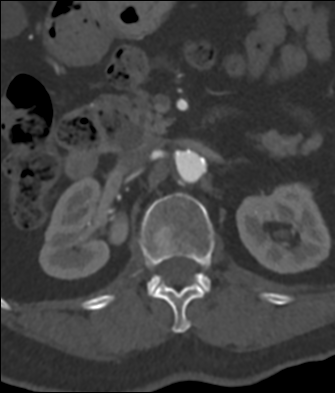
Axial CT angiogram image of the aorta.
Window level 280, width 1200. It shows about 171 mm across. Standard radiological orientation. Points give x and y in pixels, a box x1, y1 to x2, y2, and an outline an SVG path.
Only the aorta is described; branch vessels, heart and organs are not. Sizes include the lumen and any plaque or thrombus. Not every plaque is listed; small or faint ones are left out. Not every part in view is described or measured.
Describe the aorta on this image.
Aorta outline M176 149H191L206 159V171L197 180L189 182L181 180L176 160L173 157Z: not aneurysmal, dissected or narrowed, measuring 19 by 16 mm. Patent lumen: (x=190, y=169). Calcified plaque: (x=202, y=160), on the left side.